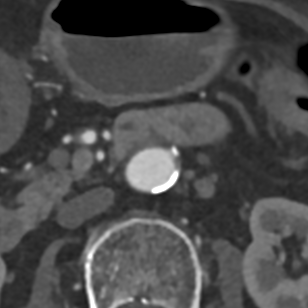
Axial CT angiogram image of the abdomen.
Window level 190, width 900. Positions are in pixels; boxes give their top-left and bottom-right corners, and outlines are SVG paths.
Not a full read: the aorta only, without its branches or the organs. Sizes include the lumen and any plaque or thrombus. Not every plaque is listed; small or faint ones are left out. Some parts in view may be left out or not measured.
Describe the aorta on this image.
Abdominal aorta x1=127 y1=148 x2=178 y2=193: no aneurysm, dissection or stenosis. Contrast-filled lumen: outline M148 148L167 150L172 155L173 166L163 180L144 191L129 182L127 167L136 154Z. Calcified plaque: (x=158, y=189), along the left posterior wall.